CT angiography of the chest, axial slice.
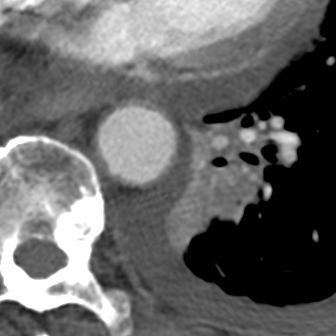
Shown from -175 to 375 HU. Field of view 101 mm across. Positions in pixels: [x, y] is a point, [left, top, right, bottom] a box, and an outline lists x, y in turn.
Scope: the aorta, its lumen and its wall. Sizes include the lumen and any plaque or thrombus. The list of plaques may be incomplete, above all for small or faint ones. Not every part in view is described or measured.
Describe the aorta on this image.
Descending aorta outline [129, 105, 159, 114, 171, 128, 169, 162, 145, 182, 126, 180, 115, 173, 99, 149, 99, 128, 115, 110]: not aneurysmal, dissected or narrowed, about 23 mm across. Patent lumen: near 210 HU.